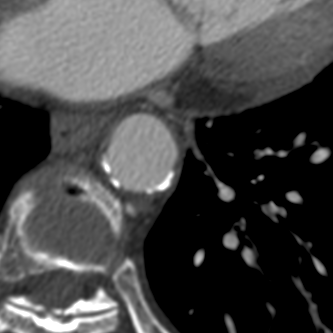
CT angiography of the chest, axial slice.
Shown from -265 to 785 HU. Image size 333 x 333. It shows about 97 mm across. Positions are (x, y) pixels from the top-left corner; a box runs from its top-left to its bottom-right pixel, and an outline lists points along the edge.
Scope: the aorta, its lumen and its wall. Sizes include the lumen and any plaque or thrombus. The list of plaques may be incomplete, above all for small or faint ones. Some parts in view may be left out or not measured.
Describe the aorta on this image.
Descending aorta: outline (134, 113) (155, 116) (176, 144) (174, 183) (166, 193) (118, 191) (99, 170) (99, 157) (110, 144) (112, 130)
- finding: no aneurysm, dissection or stenosis
- size: 24 x 22 mm
- lumen: near 350 HU
- calcified plaque: (107, 168), along the right wall; (116, 183), along the right posterior wall; (163, 186), along the left posterior wall